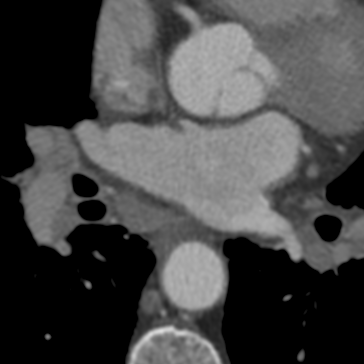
Transverse CT angiography image through the chest.
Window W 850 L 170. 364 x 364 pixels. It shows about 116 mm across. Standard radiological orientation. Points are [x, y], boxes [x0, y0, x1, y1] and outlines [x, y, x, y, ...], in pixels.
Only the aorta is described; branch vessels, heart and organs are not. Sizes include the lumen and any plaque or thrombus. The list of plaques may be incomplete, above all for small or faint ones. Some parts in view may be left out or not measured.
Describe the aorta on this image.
Descending thoracic aorta [165, 245, 221, 307]: single lumen, without aneurysm or stenosis, 20 x 18 mm. Patent lumen: near 300 HU.